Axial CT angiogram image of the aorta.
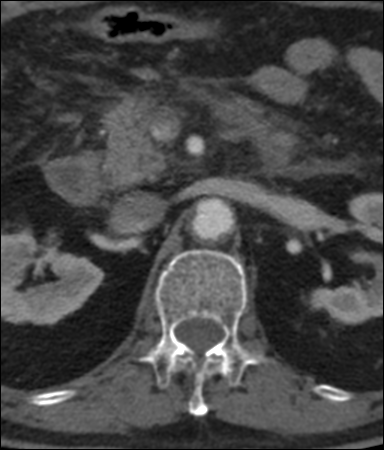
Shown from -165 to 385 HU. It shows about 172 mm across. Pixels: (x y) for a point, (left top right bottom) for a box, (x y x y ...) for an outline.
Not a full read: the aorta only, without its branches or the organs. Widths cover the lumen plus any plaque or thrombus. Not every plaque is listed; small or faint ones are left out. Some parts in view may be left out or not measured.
FINDINGS
Aorta (194 201 230 236): not aneurysmal, dissected or narrowed, measuring 17 by 16 mm.
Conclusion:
No aneurysm, dissection or stenosis here.